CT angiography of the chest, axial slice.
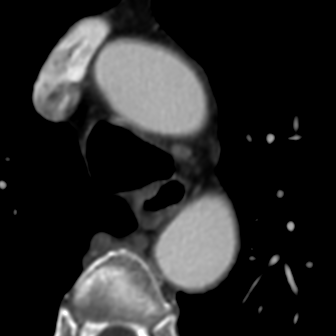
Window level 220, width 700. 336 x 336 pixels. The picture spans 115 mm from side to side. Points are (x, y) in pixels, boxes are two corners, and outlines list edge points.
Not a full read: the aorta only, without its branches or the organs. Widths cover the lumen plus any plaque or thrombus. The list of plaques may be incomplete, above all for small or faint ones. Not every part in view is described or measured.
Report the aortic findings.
Ascending aorta: outline (123, 44) (162, 52) (190, 72) (202, 97) (200, 119) (194, 127) (180, 131) (154, 129) (128, 117) (113, 102) (109, 91) (97, 78) (97, 68)
- finding: no aneurysm, dissection or stenosis
- size: about 25 mm wide, cut at a slant
- patent lumen: near 340 HU
Descending aorta: outline (197, 203) (217, 203) (227, 212) (231, 226) (231, 256) (213, 280) (201, 286) (184, 286) (174, 282) (160, 266) (158, 244) (164, 232)
- finding: single lumen, without aneurysm or stenosis
- size: about 24 mm wide, cut at a slant